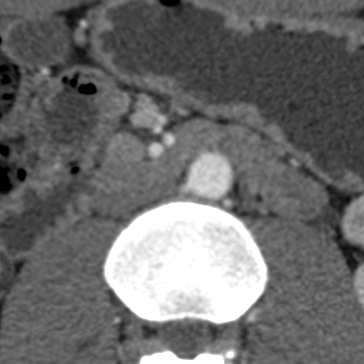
Axial CT angiogram image of the abdomen.
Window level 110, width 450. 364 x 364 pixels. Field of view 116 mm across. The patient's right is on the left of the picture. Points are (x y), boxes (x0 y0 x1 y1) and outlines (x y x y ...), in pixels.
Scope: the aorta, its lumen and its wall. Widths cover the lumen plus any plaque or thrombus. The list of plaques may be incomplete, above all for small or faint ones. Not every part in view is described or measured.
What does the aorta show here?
Abdominal aorta (187 152 231 198): unremarkable, about 15 mm across.